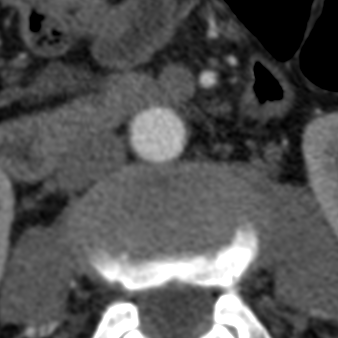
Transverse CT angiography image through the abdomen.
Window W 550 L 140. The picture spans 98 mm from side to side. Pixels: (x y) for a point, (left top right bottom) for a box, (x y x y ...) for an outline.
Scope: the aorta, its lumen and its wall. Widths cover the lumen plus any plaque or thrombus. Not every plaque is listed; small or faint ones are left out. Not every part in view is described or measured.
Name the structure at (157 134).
Patent lumen of the abdominal aorta.
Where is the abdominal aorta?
Outline (149 109 167 109 183 125 180 151 175 156 152 160 133 146 133 123).
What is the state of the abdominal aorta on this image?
No aneurysm, dissection or stenosis.
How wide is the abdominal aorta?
Diameter about 15 mm.
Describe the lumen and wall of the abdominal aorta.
Patent lumen: near 240 HU.